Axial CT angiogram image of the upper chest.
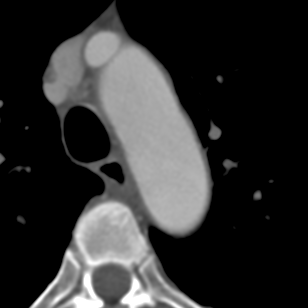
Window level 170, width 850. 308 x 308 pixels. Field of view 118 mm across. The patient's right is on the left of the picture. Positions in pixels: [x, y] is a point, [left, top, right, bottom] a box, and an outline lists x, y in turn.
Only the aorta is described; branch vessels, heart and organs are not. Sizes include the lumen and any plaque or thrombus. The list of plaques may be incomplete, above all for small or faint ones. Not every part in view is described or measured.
FINDINGS
Aortic arch outline [107, 36, 114, 36, 121, 47, 138, 48, 156, 66, 197, 144, 204, 165, 207, 193, 202, 212, 187, 228, 170, 230, 152, 215, 127, 159, 126, 147, 103, 105, 101, 80, 105, 68, 92, 61, 92, 54]: not aneurysmal, dissected or narrowed, cut lengthwise, about 26 mm wide. Contrast-filled lumen: about 310 HU.
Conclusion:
No aneurysm, dissection or stenosis here.